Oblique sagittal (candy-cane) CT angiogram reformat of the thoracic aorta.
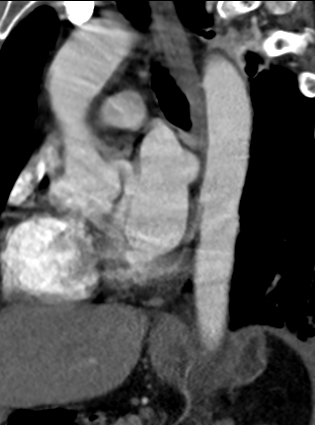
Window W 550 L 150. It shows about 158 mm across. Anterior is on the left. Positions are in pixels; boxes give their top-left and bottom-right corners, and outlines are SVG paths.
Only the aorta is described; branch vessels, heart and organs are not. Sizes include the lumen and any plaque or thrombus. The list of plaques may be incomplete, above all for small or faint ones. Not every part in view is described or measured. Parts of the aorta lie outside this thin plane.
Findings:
Aorta from the ascending part to the arch outline M98 19L111 21L102 26H115L128 32L130 42L127 52L84 108V129L92 137V146L99 156H65L63 125L56 116L49 88L50 70L62 47L74 40L75 33L82 29L80 25Z: single lumen, without aneurysm or stenosis, greatest width here about 27 mm.
Descending thoracic aorta outline M217 60L231 65L240 77L248 103L249 124L244 176L235 210L238 225L225 282L223 326L211 347L199 320L195 278L205 208L199 198L209 147L208 105L203 81L209 62Z: not aneurysmal, dissected or narrowed, up to about 20 mm wide on this picture.
IMPRESSION
No aneurysm, dissection or stenosis here.